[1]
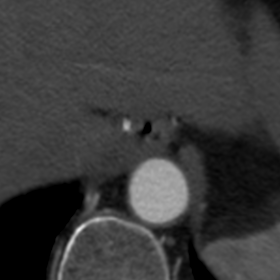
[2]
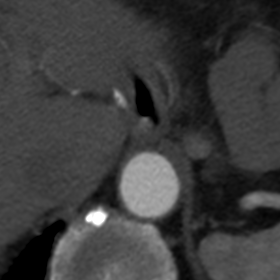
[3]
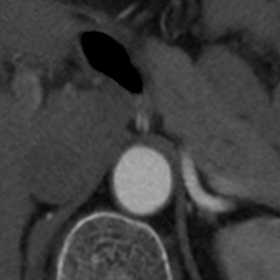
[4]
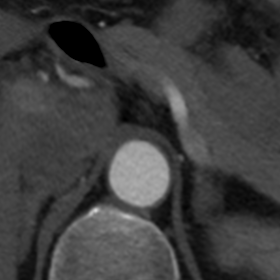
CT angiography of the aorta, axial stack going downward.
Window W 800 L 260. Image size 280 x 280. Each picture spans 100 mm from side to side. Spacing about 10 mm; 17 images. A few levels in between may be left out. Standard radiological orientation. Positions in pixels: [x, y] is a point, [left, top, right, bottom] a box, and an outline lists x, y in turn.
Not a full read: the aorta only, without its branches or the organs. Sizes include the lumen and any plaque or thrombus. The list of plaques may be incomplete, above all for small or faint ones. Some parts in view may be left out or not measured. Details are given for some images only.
Image 4. Aorta [108, 141, 169, 206]: not aneurysmal, dissected or narrowed, 24 x 22 mm.
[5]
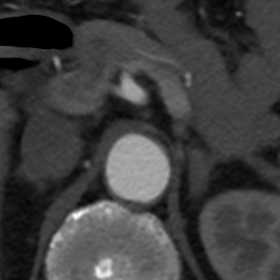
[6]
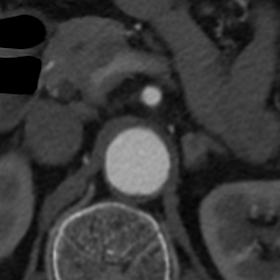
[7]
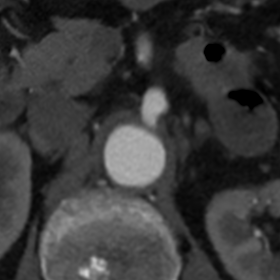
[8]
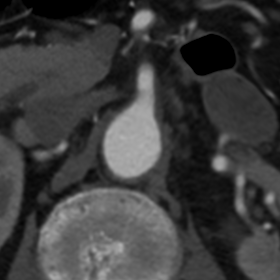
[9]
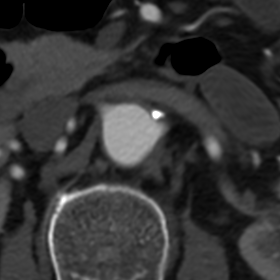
Image 8. Abdominal aorta [102, 103, 160, 177]: single lumen, without aneurysm or stenosis, about 20 mm wide, cut at a slant.
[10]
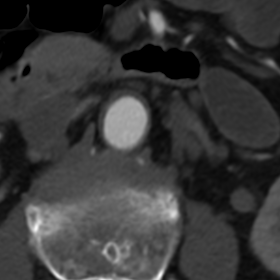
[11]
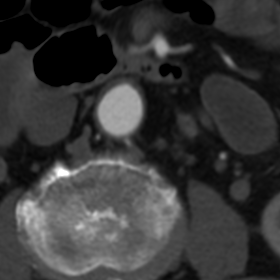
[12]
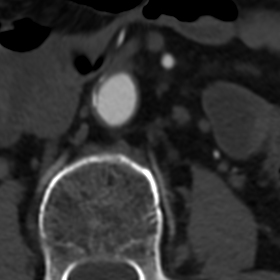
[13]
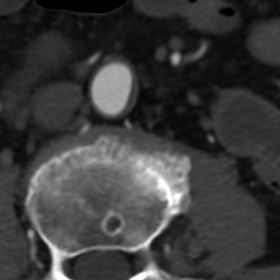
Image 12. Abdominal aorta [95, 73, 135, 125]: single lumen, without aneurysm or stenosis, short axis about 14 mm (oblique cut).
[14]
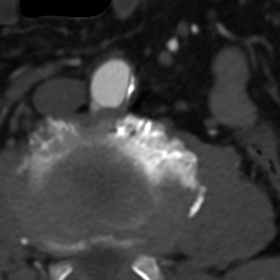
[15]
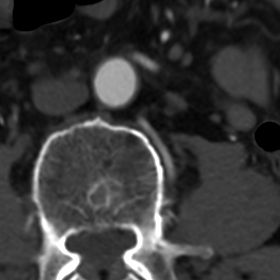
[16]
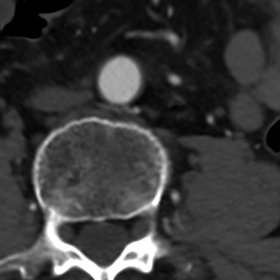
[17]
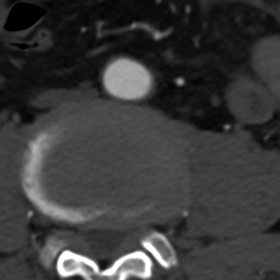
Image 14. Abdominal aorta [91, 60, 131, 106]: no aneurysm, dissection or stenosis, measuring 18 by 14 mm. Wall calcification: [131, 88], along the left posterior wall.
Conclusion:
No aneurysm, dissection or stenosis on these images. Atherosclerosis, with aortic wall calcification.